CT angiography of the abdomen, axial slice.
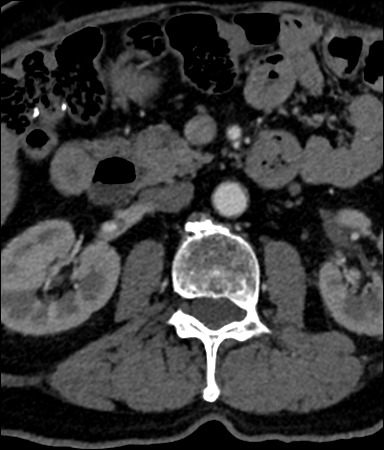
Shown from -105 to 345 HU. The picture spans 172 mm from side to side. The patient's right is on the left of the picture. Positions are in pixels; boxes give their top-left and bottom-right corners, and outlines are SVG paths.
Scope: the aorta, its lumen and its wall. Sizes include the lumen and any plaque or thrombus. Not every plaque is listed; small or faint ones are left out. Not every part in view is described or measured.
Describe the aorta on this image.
Abdominal aorta: x1=210 y1=182 x2=249 y2=218
- finding: no aneurysm, dissection or stenosis
- size: 18 x 16 mm
- contrast-filled lumen: (x=231, y=196)